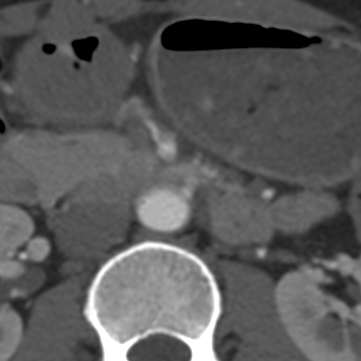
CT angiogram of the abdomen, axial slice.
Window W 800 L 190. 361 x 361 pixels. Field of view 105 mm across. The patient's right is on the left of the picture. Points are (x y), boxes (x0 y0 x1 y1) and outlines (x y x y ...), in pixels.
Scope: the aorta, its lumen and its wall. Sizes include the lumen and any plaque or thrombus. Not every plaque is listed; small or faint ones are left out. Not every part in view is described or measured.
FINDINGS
Abdominal aorta (140 189 187 230): not aneurysmal, dissected or narrowed, measuring 14 by 12 mm. Contrast-filled lumen: about 340 HU.
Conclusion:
No aneurysm, dissection or stenosis here.